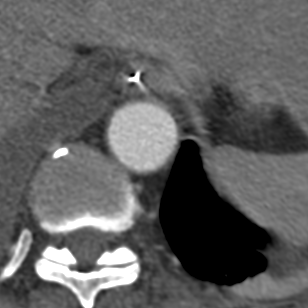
CT angiography of the aorta, axial slice.
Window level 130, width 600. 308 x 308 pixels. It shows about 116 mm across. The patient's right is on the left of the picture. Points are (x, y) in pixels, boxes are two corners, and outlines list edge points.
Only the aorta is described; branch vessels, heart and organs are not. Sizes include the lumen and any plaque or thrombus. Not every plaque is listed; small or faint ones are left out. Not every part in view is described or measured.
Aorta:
Aorta outline (137, 102) (159, 106) (175, 124) (175, 144) (168, 156) (153, 169) (128, 167) (115, 154) (108, 137) (115, 113): not aneurysmal, dissected or narrowed, diameter about 25 mm.
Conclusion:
No aneurysm, dissection or stenosis here.